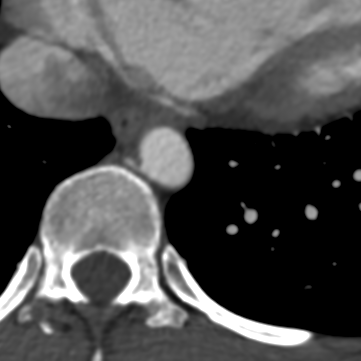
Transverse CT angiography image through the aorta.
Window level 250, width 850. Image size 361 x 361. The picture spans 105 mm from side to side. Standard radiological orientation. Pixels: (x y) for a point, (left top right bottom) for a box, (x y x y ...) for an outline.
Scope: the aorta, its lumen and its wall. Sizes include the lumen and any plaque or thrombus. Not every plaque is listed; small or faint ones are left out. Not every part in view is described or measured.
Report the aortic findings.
Aorta (141 127 190 185): normal, measuring 18 by 14 mm.